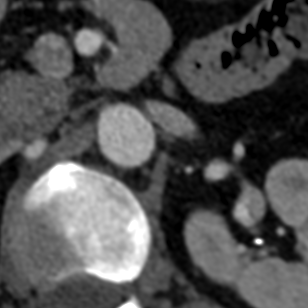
CT angiography of the abdomen, axial slice.
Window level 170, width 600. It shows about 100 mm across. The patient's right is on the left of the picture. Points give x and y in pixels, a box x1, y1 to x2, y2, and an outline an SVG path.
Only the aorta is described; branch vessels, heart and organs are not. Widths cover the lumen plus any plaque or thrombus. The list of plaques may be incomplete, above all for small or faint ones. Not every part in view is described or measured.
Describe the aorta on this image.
Abdominal aorta outline M116 105L135 108L153 130V147L138 164L115 162L103 152L99 120L107 108Z: not aneurysmal, dissected or narrowed, measuring 20 by 17 mm.